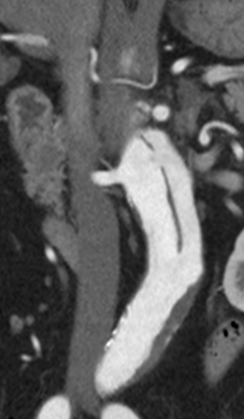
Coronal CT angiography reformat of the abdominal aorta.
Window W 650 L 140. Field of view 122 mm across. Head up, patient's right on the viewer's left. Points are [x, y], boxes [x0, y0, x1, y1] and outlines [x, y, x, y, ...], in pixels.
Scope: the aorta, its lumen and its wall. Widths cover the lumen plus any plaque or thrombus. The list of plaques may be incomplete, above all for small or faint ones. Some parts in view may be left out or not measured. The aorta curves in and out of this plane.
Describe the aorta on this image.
Abdominal aorta: outline [137, 128, 163, 131, 192, 176, 203, 270, 194, 284, 194, 307, 160, 358, 148, 360, 125, 385, 100, 393, 94, 384, 98, 357, 104, 352, 102, 347, 112, 342, 148, 270, 148, 241, 140, 215, 126, 199, 123, 185, 114, 179, 126, 139]
- finding: dissected, with a true and a false lumen
- size: up to about 32 mm wide on this picture
- true lumen: [176, 174], about 350 HU
- false lumen: [149, 194], near 380 HU
- non-calcified wall material: [182, 309]